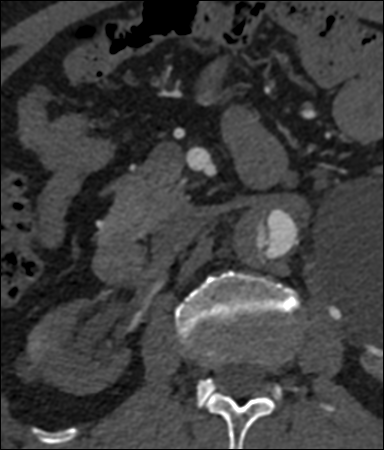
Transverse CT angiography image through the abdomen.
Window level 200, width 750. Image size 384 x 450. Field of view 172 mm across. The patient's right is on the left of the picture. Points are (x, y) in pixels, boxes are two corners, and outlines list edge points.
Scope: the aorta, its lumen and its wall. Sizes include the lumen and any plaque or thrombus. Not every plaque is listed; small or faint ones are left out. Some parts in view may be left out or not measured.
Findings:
Abdominal aorta (234, 209)-(294, 266): dissected segment, about 27 mm across. True lumen: (282, 232), along the left wall. Non-calcified plaque or thrombus: (248, 232), along the right wall.
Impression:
Dissection of the abdominal aorta.